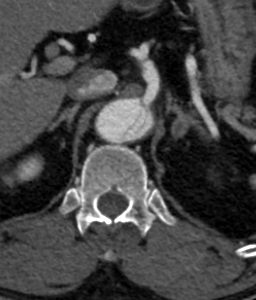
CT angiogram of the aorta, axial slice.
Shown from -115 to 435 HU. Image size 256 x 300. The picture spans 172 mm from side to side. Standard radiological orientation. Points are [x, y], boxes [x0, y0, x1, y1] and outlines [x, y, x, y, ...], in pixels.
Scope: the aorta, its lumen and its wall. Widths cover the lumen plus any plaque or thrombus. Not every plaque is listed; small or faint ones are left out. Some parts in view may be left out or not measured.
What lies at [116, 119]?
False lumen of the aorta.
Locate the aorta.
Outline [125, 99, 137, 100, 150, 114, 151, 124, 139, 137, 123, 141, 112, 141, 105, 138, 99, 132, 97, 128, 98, 116, 106, 106, 118, 100].
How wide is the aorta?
Short axis about 28 mm (oblique cut).
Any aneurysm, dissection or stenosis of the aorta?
Dissection.
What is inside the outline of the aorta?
True lumen: outline [148, 113, 151, 117, 150, 126, 139, 137, 136, 136, 123, 140, 126, 134, 138, 127, 141, 129, 144, 126, 141, 121], on the left posterior side, about 250 HU. False lumen: outline [125, 99, 137, 100, 139, 105, 147, 113, 136, 128, 128, 132, 125, 131, 122, 134, 120, 141, 112, 141, 99, 132, 97, 128, 98, 117, 106, 106, 118, 100, 123, 101], near 280 HU.